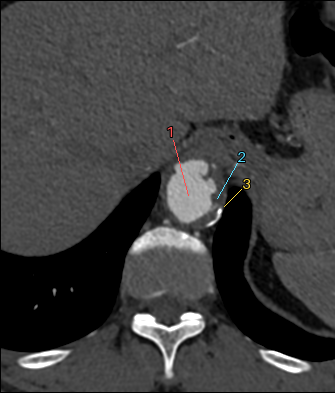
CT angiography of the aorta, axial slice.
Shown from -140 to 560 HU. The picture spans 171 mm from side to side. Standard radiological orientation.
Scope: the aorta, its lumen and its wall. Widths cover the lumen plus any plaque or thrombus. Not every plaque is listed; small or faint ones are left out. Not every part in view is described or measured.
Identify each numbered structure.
1. Lumen of the aorta.
2. Non-calcified plaque or thrombus in the aorta.
3. Wall calcification in the aorta.
Mild dilatation of the aorta. Calcified plaque and non-calcified plaque or thrombus.